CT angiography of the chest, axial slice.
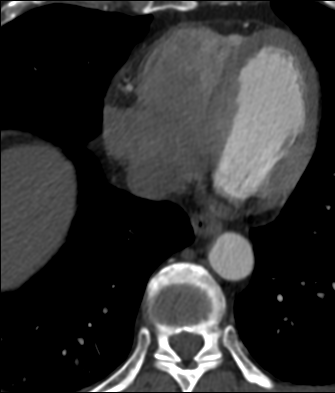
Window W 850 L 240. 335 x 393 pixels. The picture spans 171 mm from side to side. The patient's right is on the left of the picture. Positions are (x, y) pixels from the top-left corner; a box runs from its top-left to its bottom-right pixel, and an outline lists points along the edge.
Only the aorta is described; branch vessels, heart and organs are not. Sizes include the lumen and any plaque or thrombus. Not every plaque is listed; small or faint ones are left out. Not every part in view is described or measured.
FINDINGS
Descending thoracic aorta (210, 233)-(252, 278): no aneurysm, dissection or stenosis, measuring 24 by 22 mm. Contrast-filled lumen: about 320 HU.
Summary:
No aneurysm, dissection or stenosis here.